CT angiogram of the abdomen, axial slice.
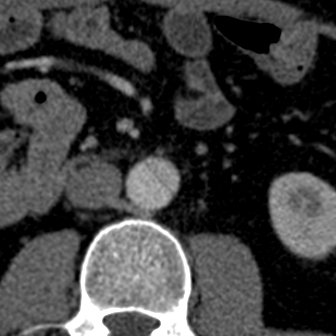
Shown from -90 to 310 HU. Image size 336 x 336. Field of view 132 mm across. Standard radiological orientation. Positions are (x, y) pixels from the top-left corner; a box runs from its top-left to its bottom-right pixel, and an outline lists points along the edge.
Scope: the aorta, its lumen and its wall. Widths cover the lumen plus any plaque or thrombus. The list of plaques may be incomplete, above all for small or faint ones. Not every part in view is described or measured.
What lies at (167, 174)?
True lumen of the abdominal aorta.
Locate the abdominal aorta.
(127, 158)-(177, 208).
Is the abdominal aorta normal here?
Dissection, with two lumens.
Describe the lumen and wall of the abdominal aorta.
True lumen: outline (150, 159) (158, 162) (162, 160) (176, 173) (175, 190) (170, 190) (170, 186) (161, 181) (149, 164), on the left anterior side, about 140 HU. False lumen: outline (140, 163) (158, 183) (160, 191) (170, 192) (170, 198) (160, 207) (141, 208) (129, 196) (127, 179), on the right posterior side, about 160 HU.
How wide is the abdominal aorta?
21 x 18 mm.